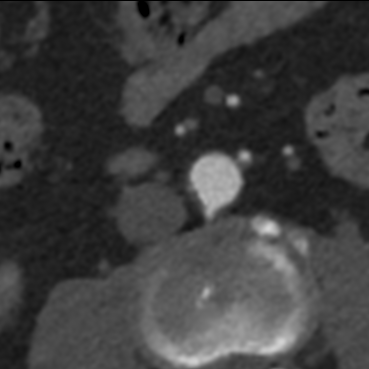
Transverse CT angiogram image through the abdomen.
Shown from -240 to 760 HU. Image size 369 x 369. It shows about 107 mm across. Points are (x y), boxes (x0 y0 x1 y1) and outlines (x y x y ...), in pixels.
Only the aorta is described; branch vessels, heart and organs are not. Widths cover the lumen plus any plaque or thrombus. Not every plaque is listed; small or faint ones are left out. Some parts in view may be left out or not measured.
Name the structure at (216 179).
Contrast-filled lumen of the abdominal aorta.
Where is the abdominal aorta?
(191 154 240 208).
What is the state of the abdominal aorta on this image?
Single lumen, without aneurysm or stenosis.
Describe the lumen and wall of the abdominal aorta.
Contrast-filled lumen: near 420 HU.
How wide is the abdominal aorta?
About 15 mm across.